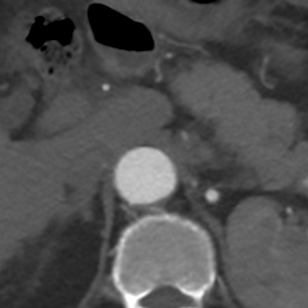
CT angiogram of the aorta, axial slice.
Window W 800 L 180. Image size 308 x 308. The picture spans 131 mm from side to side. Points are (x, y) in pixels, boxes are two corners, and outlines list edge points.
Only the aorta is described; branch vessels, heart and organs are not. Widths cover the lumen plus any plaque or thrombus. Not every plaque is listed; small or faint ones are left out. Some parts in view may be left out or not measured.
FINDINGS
Aorta (115, 148)-(175, 202): single lumen, without aneurysm or stenosis, measuring 26 by 24 mm. Contrast-filled lumen: near 380 HU.
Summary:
No aneurysm, dissection or stenosis here.